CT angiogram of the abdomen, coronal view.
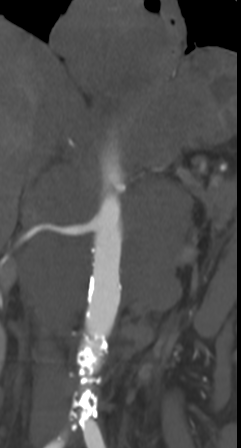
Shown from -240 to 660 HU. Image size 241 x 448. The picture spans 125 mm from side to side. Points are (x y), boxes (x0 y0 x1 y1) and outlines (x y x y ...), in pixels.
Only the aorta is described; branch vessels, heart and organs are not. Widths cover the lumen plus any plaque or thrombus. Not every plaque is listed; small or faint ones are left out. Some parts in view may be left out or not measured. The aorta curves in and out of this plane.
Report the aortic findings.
Abdominal aorta: outline (109 193 119 206 121 289 103 364 97 367 102 386 93 389 99 392 94 394 98 417 77 422 69 419 80 409 73 402 84 388 78 354 94 272 91 221)
- finding: single lumen, without aneurysm or stenosis
- size: up to about 17 mm wide on this picture
- contrast-filled lumen: outline (109 193 114 194 119 206 120 296 114 322 107 335 101 336 99 354 102 361 94 369 91 366 95 360 94 353 82 344 90 340 85 322 90 316 87 308 93 300 95 284 96 232 91 228 91 221), near 380 HU
- non-calcified plaque or thrombus: (96 386), about 70 HU
- calcified plaque: (83 380); (83 402); (87 339); (88 314); (90 291); (104 345)